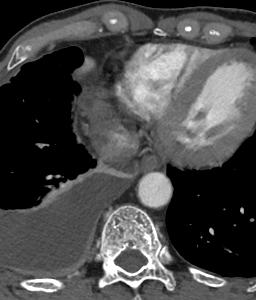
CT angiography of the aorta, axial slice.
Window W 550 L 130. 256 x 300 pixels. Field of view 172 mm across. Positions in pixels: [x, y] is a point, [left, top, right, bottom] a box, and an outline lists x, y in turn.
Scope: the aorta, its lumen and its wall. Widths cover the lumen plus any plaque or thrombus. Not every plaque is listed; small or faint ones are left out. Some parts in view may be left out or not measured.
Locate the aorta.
Outline [150, 173, 162, 174, 170, 186, 168, 198, 164, 203, 157, 206, 150, 206, 144, 203, 139, 195, 140, 183].
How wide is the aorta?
About 22 mm across.
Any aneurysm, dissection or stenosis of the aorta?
Single lumen, without aneurysm or stenosis.
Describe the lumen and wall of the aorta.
Lumen: near 260 HU.